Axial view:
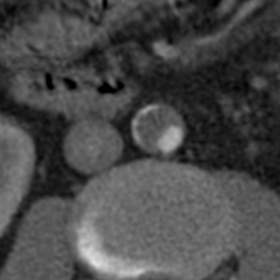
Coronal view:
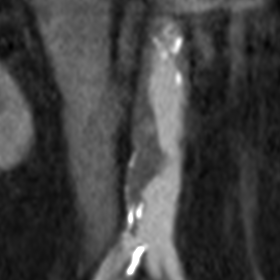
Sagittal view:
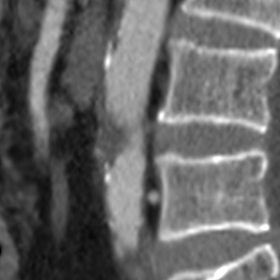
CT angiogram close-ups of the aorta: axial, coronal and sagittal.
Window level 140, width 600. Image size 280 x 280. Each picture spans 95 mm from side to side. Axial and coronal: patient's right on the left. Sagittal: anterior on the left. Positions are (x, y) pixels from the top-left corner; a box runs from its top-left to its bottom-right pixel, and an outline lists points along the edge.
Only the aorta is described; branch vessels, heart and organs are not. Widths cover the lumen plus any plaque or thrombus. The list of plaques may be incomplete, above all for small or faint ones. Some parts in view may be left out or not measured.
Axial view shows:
Abdominal aorta (137, 105)-(181, 150): luminal narrowing, about 16 mm across. Patent lumen: (171, 137), along the left posterior wall, 25% of the cross-section. Non-calcified plaque or thrombus: (154, 123), near 30 HU.
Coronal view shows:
Abdominal aorta (114, 81)-(192, 254): luminal narrowing, greatest width here about 17 mm. Patent lumen: (164, 187). Non-calcified plaque or thrombus: (148, 159). Calcified plaque: (130, 217); (138, 252).
Summary:
Stenosis of the abdominal aorta. Aortic wall calcification.